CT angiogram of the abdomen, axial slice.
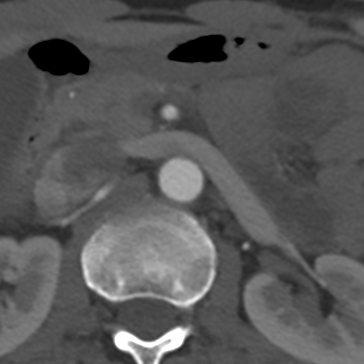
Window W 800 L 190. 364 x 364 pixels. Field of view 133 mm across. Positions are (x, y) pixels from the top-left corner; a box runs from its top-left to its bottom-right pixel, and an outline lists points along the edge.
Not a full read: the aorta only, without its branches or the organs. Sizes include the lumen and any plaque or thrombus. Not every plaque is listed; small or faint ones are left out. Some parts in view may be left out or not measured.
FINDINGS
Abdominal aorta (161, 160)-(200, 199): normal, diameter about 15 mm.
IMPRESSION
Normal aorta here.